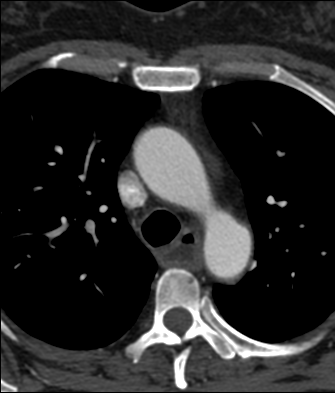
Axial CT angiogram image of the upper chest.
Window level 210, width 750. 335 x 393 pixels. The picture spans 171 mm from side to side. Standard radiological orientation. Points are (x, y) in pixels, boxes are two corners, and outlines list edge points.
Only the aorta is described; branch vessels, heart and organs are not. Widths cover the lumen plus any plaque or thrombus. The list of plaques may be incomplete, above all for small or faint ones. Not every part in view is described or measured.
Aorta:
Aortic arch outline (159, 127) (177, 132) (192, 147) (205, 175) (206, 185) (209, 188) (210, 205) (216, 211) (227, 214) (248, 231) (247, 262) (232, 277) (220, 277) (207, 265) (204, 255) (206, 217) (200, 211) (189, 206) (161, 197) (148, 186) (139, 172) (135, 161) (136, 143) (147, 131): normal, seen along its length, about 29 mm in width.
Impression:
Normal aorta here.